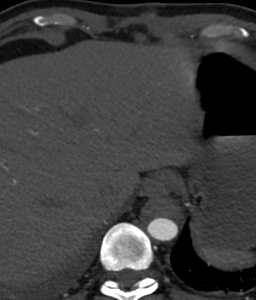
Axial CT angiography image of the chest.
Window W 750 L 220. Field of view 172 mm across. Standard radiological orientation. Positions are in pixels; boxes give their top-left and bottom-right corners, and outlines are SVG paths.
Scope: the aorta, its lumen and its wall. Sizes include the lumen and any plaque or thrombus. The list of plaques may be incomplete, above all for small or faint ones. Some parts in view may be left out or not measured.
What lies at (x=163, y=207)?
Non-calcified plaque or thrombus in the descending aorta.
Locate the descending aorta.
Outline M157 196H167L174 199L179 204L182 211V221L176 234L167 240L158 239L152 236L145 228L142 221V211L145 204L150 199Z.
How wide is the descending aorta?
30 x 28 mm.
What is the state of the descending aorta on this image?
Dissection.
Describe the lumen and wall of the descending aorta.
True lumen: (x=162, y=229), along the posterior wall, near 390 HU. Non-calcified plaque or thrombus: (x=163, y=207), along the anterior wall.